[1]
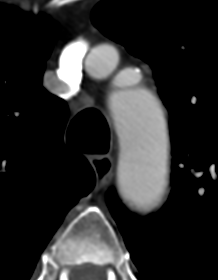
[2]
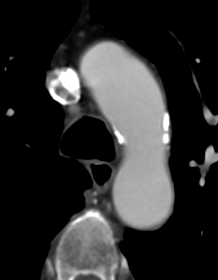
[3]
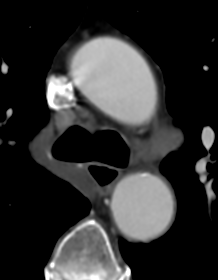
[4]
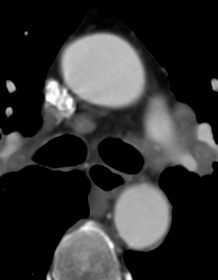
Consecutive axial CT angiography images running from head to feet.
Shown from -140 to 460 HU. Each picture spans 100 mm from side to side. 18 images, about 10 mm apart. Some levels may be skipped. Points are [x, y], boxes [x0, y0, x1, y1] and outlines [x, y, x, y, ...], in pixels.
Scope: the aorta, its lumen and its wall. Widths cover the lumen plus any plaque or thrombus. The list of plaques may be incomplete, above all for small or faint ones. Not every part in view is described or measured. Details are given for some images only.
Image 1. Aortic arch outline [125, 69, 136, 69, 139, 72, 136, 86, 146, 90, 161, 105, 164, 118, 167, 139, 164, 185, 159, 196, 145, 206, 136, 205, 129, 199, 121, 190, 118, 179, 123, 146, 111, 108, 111, 95, 117, 89, 115, 79]: single lumen, without aneurysm or stenosis, seen along its length, about 22 mm in width.
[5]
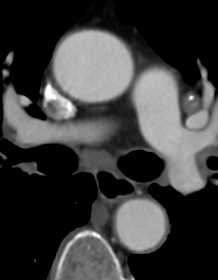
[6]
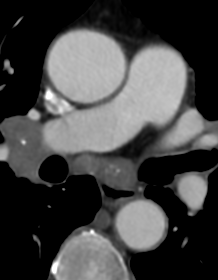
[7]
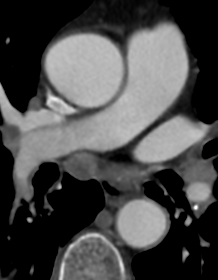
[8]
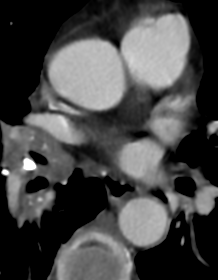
Image 8. Proximal ascending aorta outline [81, 39, 107, 42, 122, 55, 125, 90, 120, 100, 111, 107, 91, 110, 76, 104, 61, 95, 50, 78, 50, 66, 57, 53, 66, 45]: not aneurysmal, dissected or narrowed, about 34 mm across. Descending aorta outline [136, 200, 159, 201, 167, 207, 170, 216, 167, 232, 154, 245, 137, 244, 127, 237, 121, 228, 120, 216, 123, 208]: not aneurysmal, dissected or narrowed, 23 x 21 mm.
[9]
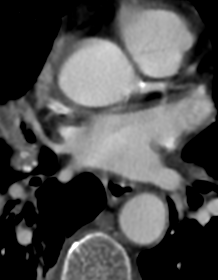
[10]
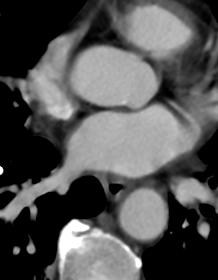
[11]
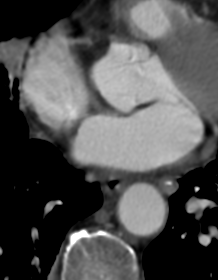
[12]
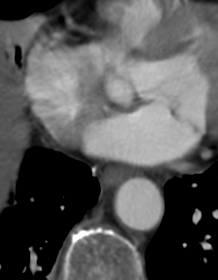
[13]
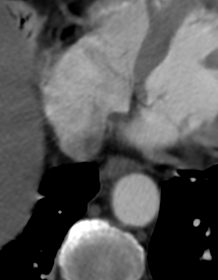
Image 12. Descending aorta outline [133, 179, 148, 181, 158, 193, 158, 218, 148, 228, 131, 226, 118, 214, 118, 193, 124, 184]: not aneurysmal, dissected or narrowed, 23 x 19 mm.
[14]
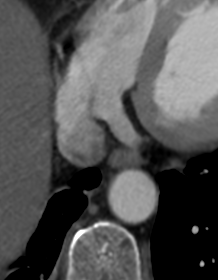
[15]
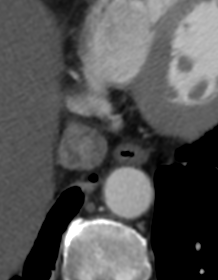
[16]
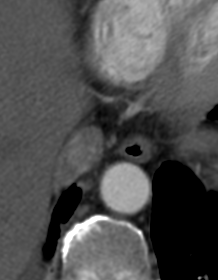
Image 15. Descending aorta outline [118, 169, 138, 171, 148, 183, 148, 201, 138, 213, 121, 215, 107, 202, 109, 177]: single lumen, without aneurysm or stenosis, diameter about 21 mm.
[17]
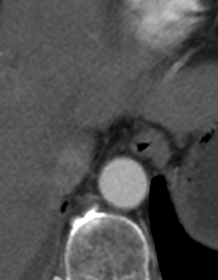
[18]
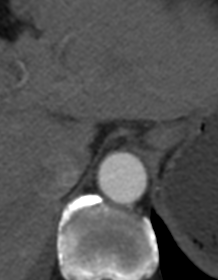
Image 18. Aorta outline [112, 155, 132, 156, 141, 165, 145, 175, 141, 192, 128, 202, 113, 199, 102, 188, 99, 172, 104, 162]: single lumen, without aneurysm or stenosis, diameter about 22 mm.
IMPRESSION
Borderline calibre of the ascending aorta, seen on image 4. No dissection or stenosis on these images. Atherosclerosis, with aortic wall calcification.